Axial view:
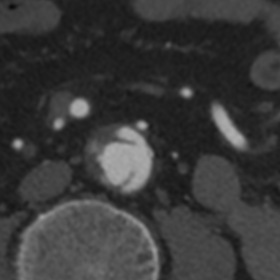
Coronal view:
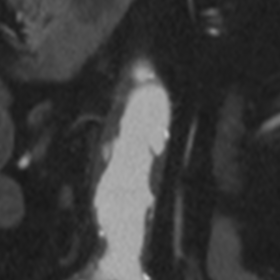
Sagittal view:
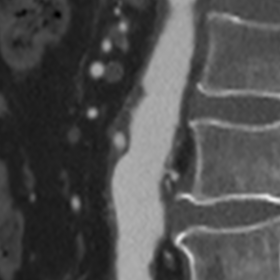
CT angiogram close-ups of the aorta: axial, coronal and sagittal.
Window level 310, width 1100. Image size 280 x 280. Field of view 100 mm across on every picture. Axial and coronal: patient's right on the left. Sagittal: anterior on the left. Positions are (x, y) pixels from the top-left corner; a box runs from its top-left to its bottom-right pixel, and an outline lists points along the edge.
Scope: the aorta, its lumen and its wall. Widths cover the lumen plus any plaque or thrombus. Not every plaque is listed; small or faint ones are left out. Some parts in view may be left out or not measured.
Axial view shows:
Abdominal aorta (85, 126)-(153, 189): dissected, with a true and a false lumen, measuring 26 by 22 mm. True lumen: outline (124, 139) (136, 151) (136, 170) (128, 180) (115, 185) (105, 177) (97, 158) (107, 145) (121, 143), about 460 HU. False lumen: (145, 159), on the left side, near 460 HU. Non-calcified wall material: outline (102, 126) (115, 126) (117, 131) (116, 136) (97, 151) (95, 159) (102, 169) (102, 178) (93, 180) (88, 175) (85, 161) (85, 142), on the right side.
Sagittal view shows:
Abdominal aorta outline (156, 0) (202, 0) (204, 4) (193, 24) (185, 77) (191, 84) (181, 94) (178, 125) (175, 131) (108, 131) (135, 85) (137, 70) (149, 63) (147, 51) (154, 50) (148, 42) (160, 14): not aneurysmal, dissected or narrowed, cut off-center by this plane. Lumen: (165, 83). Non-calcified wall material: (126, 111); (164, 12).
Abdominal aorta (102, 132)-(174, 175): dissected, though this cut is not the best view of it, only partly in this plane. True lumen: (146, 152). False lumen: (119, 142), about 390 HU. Non-calcified wall material: (113, 155).
Abdominal aorta (102, 173)-(176, 279): single lumen, without aneurysm or stenosis, only partly in this plane. Lumen: (138, 212). Non-calcified wall material: (107, 212); (166, 196).
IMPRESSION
Dissection of the abdominal aorta. Non-calcified plaque or thrombus.